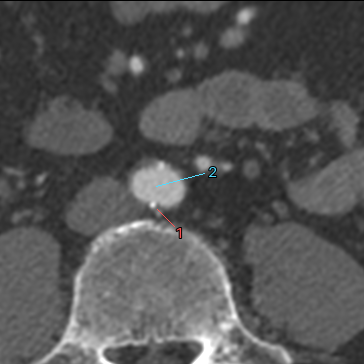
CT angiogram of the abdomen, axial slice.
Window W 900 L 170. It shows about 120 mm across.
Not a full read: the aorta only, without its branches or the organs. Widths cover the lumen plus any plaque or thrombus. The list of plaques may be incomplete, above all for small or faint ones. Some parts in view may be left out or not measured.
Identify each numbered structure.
1. Calcified plaque in the abdominal aorta.
2. Patent lumen of the abdominal aorta.
No aneurysm, dissection or stenosis here. Atherosclerosis, with aortic wall calcification.